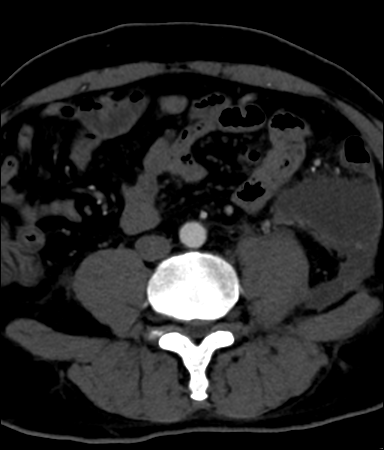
CT angiography of the abdomen, axial slice.
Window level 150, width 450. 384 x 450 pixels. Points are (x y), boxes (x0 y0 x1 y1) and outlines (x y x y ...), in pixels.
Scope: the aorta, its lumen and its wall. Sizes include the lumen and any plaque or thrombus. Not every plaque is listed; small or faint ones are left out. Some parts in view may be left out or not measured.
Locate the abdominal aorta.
Outline (187 224 197 224 203 230 204 238 197 246 190 246 182 241 180 234).
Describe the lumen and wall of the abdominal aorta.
Patent lumen: near 210 HU.
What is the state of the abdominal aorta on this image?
No aneurysm, dissection or stenosis.